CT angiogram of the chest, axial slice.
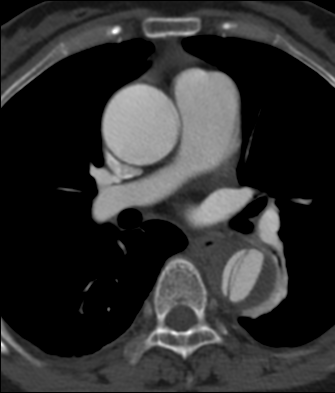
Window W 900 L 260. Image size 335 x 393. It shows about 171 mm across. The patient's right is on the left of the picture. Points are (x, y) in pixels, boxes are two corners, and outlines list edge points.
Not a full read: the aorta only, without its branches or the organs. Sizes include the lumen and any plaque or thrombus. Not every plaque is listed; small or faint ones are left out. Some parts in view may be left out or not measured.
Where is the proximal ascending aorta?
(102, 84)-(178, 164).
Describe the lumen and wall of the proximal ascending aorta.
Patent lumen: about 400 HU.
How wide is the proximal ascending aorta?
Diameter about 40 mm.
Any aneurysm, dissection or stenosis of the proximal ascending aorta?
Wider than usual; no dissection or stenosis.
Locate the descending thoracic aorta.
(208, 242)-(275, 306).
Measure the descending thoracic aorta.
36 x 30 mm.
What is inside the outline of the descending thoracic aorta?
True lumen: outline (224, 270) (227, 271) (226, 293) (221, 288), on the right posterior side. False lumen: outline (250, 249) (257, 250) (262, 254) (260, 270) (248, 294) (239, 300) (232, 300) (229, 297) (231, 293) (228, 283) (231, 280) (228, 276) (229, 260) (241, 250) (245, 255) (248, 254), about 360 HU. Non-calcified plaque or thrombus: outline (231, 242) (235, 243) (233, 252) (230, 258) (224, 262) (223, 270) (220, 272) (220, 294) (217, 295) (212, 291) (212, 271) (208, 269) (211, 265) (209, 260) (213, 258) (215, 252) (220, 252), on the right side; outline (268, 258) (274, 262) (275, 268) (274, 282) (269, 295) (256, 304) (244, 306) (244, 301) (261, 278), along the left posterior wall.
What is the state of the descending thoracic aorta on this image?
Dissected, with a true and a false lumen.
The ascending aorta is spared here and on the rest of the scan: Stanford type B.